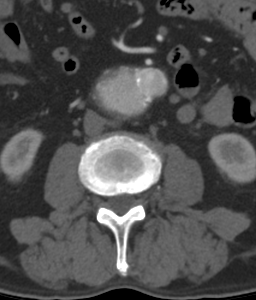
CT angiography of the abdomen, axial slice.
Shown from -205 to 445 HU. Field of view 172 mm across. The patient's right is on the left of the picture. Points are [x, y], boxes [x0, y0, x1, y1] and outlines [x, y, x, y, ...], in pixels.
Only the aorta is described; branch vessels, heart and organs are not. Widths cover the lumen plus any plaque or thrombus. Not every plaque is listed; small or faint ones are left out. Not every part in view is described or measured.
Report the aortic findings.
Abdominal aorta outline [114, 68, 157, 69, 163, 74, 166, 85, 161, 93, 157, 93, 153, 96, 151, 103, 140, 114, 132, 116, 118, 115, 104, 108, 95, 96, 95, 83, 98, 77, 106, 70]: aneurysmal, short axis about 33 mm (oblique cut). Contrast-filled lumen: [125, 96]. Non-calcified wall material: [99, 98], on the right posterior side; outline [114, 68, 120, 69, 120, 73, 112, 79, 110, 78, 102, 85, 96, 82, 103, 72], on the right anterior side. Wall calcification: [139, 81], on the left anterior side.